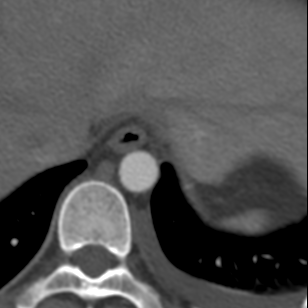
Transverse CT angiography image through the aorta.
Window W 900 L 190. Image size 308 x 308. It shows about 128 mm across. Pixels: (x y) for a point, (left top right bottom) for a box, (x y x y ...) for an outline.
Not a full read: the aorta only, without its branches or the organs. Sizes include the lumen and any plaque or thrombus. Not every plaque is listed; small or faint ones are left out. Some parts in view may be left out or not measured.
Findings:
Aorta (122 154 155 188): normal, diameter about 15 mm. Lumen: near 340 HU.
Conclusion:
Normal aorta here.